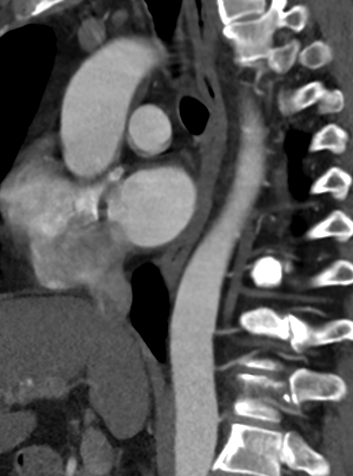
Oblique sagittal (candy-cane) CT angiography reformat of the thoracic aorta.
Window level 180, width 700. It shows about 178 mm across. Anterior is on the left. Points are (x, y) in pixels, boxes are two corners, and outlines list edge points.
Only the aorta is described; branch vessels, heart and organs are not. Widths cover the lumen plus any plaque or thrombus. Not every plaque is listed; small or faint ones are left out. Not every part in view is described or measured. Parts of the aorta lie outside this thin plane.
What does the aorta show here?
Aorta from the ascending part to the arch outline (123, 39) (148, 47) (155, 60) (145, 69) (129, 97) (122, 129) (107, 164) (98, 172) (81, 175) (66, 161) (68, 152) (62, 137) (65, 96) (72, 79) (87, 60) (111, 43): no aneurysm, dissection or stenosis, up to about 31 mm wide on this picture.
Aorta from the descending thoracic part to the diaphragm outline (251, 121) (258, 129) (256, 151) (260, 155) (260, 175) (230, 244) (217, 291) (210, 336) (212, 383) (219, 419) (212, 459) (206, 475) (176, 475) (177, 406) (172, 321) (177, 296) (196, 251) (218, 227) (233, 202) (240, 156) (248, 147) (248, 134) (244, 130): unremarkable, greatest width here about 21 mm.